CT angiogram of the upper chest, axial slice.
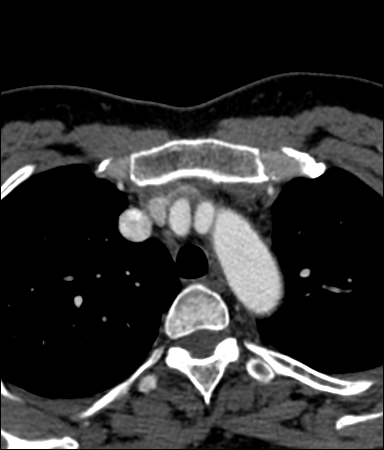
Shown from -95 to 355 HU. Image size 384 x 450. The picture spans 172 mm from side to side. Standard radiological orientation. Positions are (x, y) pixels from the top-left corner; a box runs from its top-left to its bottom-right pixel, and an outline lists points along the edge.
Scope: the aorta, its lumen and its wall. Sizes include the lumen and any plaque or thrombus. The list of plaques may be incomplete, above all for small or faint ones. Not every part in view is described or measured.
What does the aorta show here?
Aortic arch outline (206, 204) (212, 204) (217, 209) (229, 209) (244, 218) (267, 247) (281, 284) (279, 298) (268, 312) (255, 312) (249, 309) (228, 284) (224, 269) (213, 248) (212, 236) (200, 230) (201, 212): no aneurysm, dissection or stenosis, cut lengthwise, about 22 mm wide. Lumen: about 260 HU.